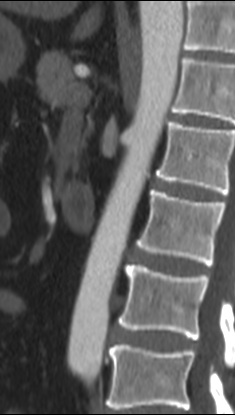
CT angiography of the abdomen, sagittal view.
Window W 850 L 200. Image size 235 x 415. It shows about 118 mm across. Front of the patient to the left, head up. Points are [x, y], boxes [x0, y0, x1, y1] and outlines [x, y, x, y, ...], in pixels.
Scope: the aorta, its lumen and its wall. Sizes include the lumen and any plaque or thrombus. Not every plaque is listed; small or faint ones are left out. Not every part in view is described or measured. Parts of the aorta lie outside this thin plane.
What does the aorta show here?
Aorta from the diaphragm to the abdominal part outline [140, 1, 182, 1, 182, 38, 176, 77, 130, 217, 124, 249, 116, 268, 115, 288, 108, 298, 111, 308, 99, 368, 96, 374, 76, 374, 69, 364, 74, 310, 94, 238, 129, 151, 127, 131, 134, 121, 141, 91]: single lumen, without aneurysm or stenosis, up to about 20 mm wide on this picture.